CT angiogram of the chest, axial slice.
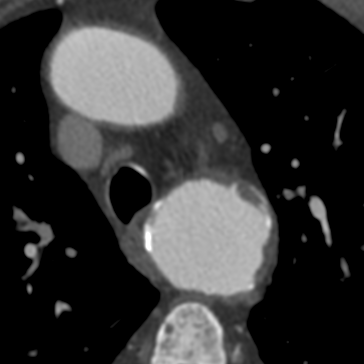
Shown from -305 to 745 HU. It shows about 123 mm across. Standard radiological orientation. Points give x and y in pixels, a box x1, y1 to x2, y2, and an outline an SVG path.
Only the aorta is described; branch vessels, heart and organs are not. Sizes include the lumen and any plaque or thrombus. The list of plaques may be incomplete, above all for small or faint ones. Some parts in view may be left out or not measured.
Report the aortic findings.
Ascending aorta outline M83 28H104L138 38L164 58L172 72L174 95L170 108L160 118L120 122L91 117L69 105L58 94L52 82L56 51L67 36Z: no aneurysm, dissection or stenosis, short axis about 31 mm (oblique cut). Lumen: about 420 HU.
Descending thoracic aorta outline M199 181L231 187L251 201H263L271 211V225L261 251V267L253 275L247 293L207 297L196 287H176L143 248V225L153 201L179 185Z: aneurysmal, measuring 43 by 38 mm. Calcified plaque: (x=148, y=237), along the right wall.